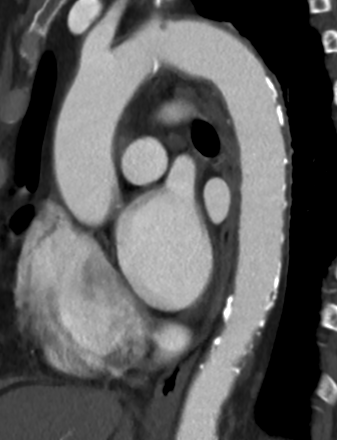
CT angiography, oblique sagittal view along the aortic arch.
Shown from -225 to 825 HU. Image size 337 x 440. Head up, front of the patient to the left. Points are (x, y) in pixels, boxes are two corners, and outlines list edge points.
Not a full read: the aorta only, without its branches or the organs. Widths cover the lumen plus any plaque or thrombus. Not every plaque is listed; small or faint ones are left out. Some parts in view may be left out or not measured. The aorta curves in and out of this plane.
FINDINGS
Aorta from the ascending part to the diaphragm (56, 21)-(293, 439): not aneurysmal, dissected or narrowed. Non-calcified wall material: (285, 217); outline (286, 123) (288, 124) (290, 148) (293, 151) (289, 157) (286, 155) (284, 138) (281, 133) (281, 127); (289, 180). Wall calcification: (217, 341); (226, 313); (237, 370); (261, 323); (276, 281); (279, 113).
Conclusion:
No aneurysm, dissection or stenosis here. Atherosclerosis, with calcified plaque and non-calcified plaque or thrombus.